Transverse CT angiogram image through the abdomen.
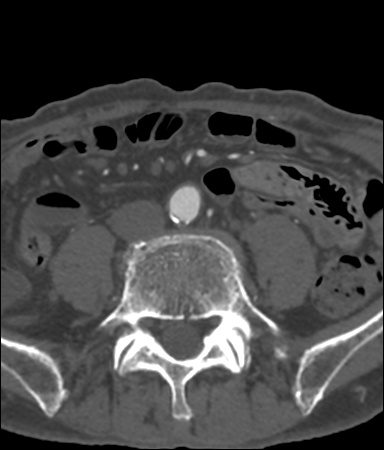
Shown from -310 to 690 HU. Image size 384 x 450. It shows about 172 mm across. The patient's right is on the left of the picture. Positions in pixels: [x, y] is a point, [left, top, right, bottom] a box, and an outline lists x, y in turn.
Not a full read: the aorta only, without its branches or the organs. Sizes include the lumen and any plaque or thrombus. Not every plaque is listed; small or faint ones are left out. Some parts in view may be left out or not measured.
Aorta:
Abdominal aorta [171, 188, 198, 221]: not aneurysmal, dissected or narrowed, short axis about 12 mm (oblique cut). Calcified plaque: [175, 220], on the right posterior side.
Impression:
No aneurysm, dissection or stenosis here. Aortic wall calcification.